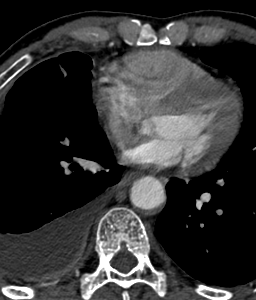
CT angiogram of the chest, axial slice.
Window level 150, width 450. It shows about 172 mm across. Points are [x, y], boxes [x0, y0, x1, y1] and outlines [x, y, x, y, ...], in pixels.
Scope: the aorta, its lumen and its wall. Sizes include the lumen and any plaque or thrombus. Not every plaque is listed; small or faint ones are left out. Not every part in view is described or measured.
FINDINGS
Descending thoracic aorta outline [143, 176, 152, 176, 159, 180, 166, 193, 166, 199, 163, 206, 152, 213, 146, 213, 139, 210, 130, 198, 133, 183]: single lumen, without aneurysm or stenosis, about 25 mm across. Patent lumen: about 230 HU.
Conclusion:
No aneurysm, dissection or stenosis here.